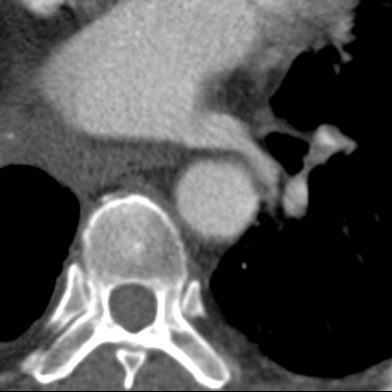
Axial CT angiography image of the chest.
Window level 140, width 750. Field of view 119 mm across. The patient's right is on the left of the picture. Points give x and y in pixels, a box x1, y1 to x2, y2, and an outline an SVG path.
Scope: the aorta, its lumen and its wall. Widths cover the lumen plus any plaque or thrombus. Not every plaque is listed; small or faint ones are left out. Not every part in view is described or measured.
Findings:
Descending thoracic aorta outline M211 159H234L256 181V206L243 226L231 235L203 233L180 212V184L193 168Z: no aneurysm, dissection or stenosis, 25 x 23 mm. Patent lumen: about 280 HU.
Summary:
No aneurysm, dissection or stenosis here.